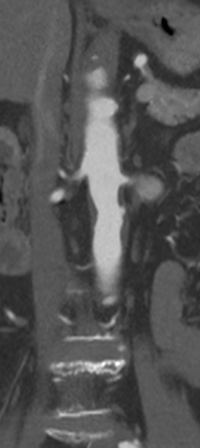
CT angiography of the abdomen, coronal view.
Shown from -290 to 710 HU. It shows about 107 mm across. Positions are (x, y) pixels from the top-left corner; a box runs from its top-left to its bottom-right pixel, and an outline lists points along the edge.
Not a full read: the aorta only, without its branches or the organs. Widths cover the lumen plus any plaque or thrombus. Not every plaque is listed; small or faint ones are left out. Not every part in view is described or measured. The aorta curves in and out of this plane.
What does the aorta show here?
Aorta from the diaphragm to the abdominal part (81, 97)-(129, 280): single lumen, without aneurysm or stenosis, up to about 19 mm wide on this picture. Non-calcified wall material: (91, 260), near 50 HU.